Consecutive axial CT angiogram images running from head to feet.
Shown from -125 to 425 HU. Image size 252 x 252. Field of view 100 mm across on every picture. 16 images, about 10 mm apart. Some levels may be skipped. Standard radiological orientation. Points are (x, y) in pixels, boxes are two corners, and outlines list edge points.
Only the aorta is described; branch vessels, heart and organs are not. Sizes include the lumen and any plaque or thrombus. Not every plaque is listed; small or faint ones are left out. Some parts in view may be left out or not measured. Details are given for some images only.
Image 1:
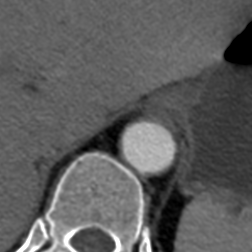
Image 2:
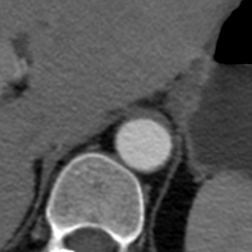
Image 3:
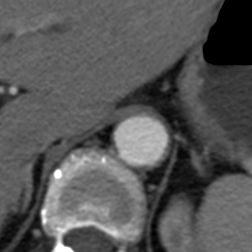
Image 2. Aorta outline (131, 120) (152, 120) (169, 136) (169, 154) (162, 163) (150, 170) (128, 165) (116, 148) (119, 131): not aneurysmal, dissected or narrowed, 22 x 20 mm.
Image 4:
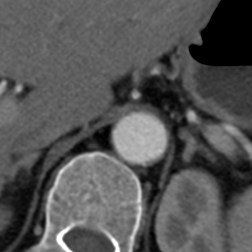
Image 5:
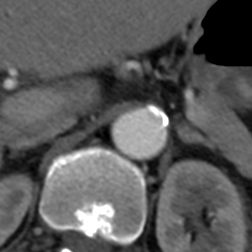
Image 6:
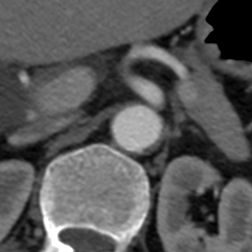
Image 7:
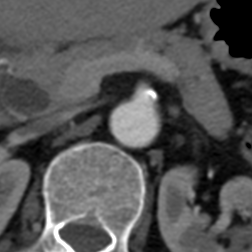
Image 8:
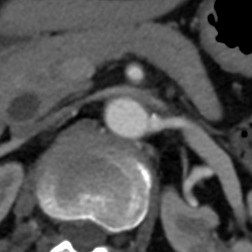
Image 5. Aorta outline (140, 108) (153, 108) (167, 117) (166, 140) (153, 155) (129, 156) (114, 141) (112, 128) (121, 115): not aneurysmal, dissected or narrowed, 22 x 19 mm. Wall calcification: (165, 120), on the left anterior side.
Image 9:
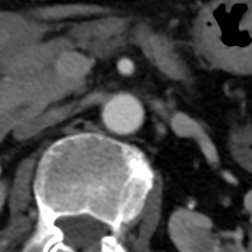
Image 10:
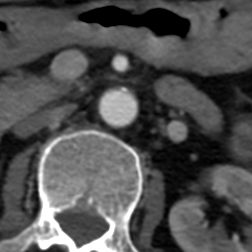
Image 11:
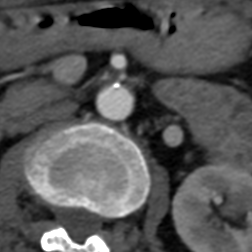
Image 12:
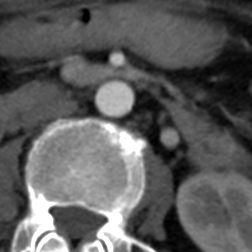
Image 12. Abdominal aorta outline (111, 81) (125, 83) (132, 92) (130, 107) (118, 116) (104, 114) (96, 102) (99, 88): not aneurysmal, dissected or narrowed, measuring 15 by 14 mm.
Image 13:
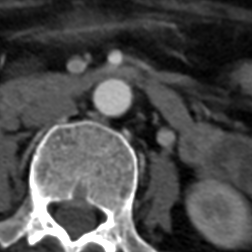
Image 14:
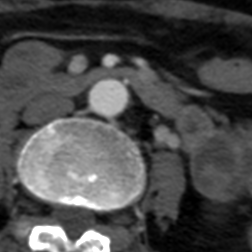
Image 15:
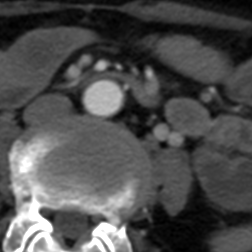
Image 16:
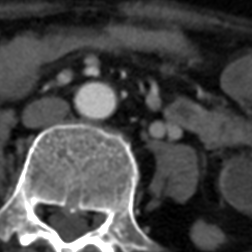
Image 15. Abdominal aorta outline (96, 81) (111, 81) (122, 92) (120, 105) (110, 114) (94, 114) (85, 106) (85, 92): single lumen, without aneurysm or stenosis, 15 x 14 mm.
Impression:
No aneurysm, dissection or stenosis on these images. Atherosclerosis, with aortic wall calcification.